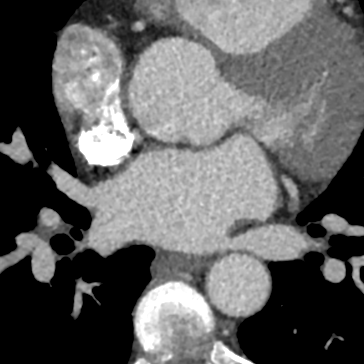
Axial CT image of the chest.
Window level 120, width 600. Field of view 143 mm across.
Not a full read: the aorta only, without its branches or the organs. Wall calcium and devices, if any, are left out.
In view: proximal ascending aorta and descending thoracic aorta.
Conclusion:
Contrast-enhanced, arterial phase. The aortic blood measures about 240 HU. Normal aorta.